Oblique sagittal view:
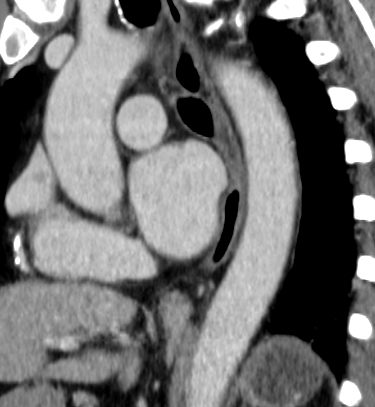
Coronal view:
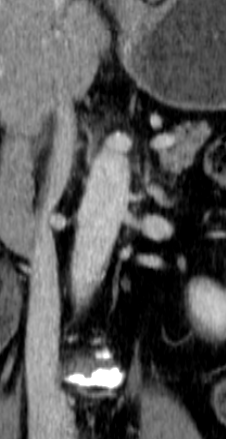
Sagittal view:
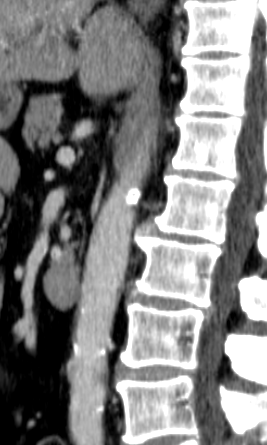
CT of the aorta, lengthwise reformats of the chest and abdomen.
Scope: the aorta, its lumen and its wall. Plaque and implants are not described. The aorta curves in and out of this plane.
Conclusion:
Venous phase. Attenuation in the aorta is near 180 HU. No significant aortic disease.